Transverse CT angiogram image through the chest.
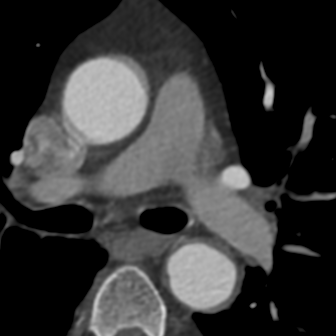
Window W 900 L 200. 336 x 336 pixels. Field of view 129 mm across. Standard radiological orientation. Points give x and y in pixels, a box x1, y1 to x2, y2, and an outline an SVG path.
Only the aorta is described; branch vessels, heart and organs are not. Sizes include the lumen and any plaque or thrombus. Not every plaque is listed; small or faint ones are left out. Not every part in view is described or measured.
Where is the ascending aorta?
x1=64 y1=57 x2=146 y2=144.
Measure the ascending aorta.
34 x 32 mm.
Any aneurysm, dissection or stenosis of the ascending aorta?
Single lumen, without aneurysm or stenosis.
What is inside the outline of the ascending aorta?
Contrast-filled lumen: about 400 HU.
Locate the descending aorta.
x1=168 y1=244 x2=235 y2=309.
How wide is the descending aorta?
Diameter about 26 mm.
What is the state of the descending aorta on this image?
No aneurysm, dissection or stenosis.
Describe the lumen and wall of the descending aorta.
Contrast-filled lumen: about 370 HU.